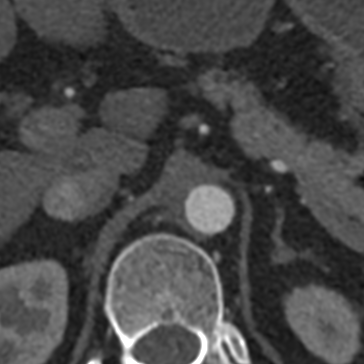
Axial CT angiogram image of the aorta.
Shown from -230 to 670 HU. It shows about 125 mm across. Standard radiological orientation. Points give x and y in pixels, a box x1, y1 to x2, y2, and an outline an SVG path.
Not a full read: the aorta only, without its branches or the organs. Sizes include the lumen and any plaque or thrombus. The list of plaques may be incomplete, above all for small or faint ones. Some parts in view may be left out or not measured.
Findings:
Aorta x1=170 y1=176 x2=231 y2=235: single lumen, without aneurysm or stenosis, measuring 22 by 20 mm. Contrast-filled lumen: (x=208, y=209), on the left side, about 340 HU. Non-calcified plaque or thrombus: outline M190 176H205L212 180L211 185L195 187L184 202L186 217L196 229L195 233L182 228L170 212V196L174 188Z, along the right wall.
Impression:
No aneurysm, dissection or stenosis here. Atherosclerosis, with non-calcified plaque or thrombus.